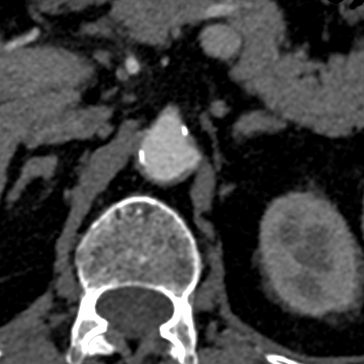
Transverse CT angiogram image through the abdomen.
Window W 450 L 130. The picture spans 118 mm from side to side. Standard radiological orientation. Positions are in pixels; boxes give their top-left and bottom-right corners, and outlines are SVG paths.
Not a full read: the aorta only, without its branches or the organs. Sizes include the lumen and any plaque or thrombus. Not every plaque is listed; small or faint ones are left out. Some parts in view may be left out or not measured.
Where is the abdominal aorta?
x1=137 y1=116 x2=202 y2=188.
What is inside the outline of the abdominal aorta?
Patent lumen: outline M163 116H173L179 122L184 144L192 150L188 158L192 165L176 175L161 178L154 177L153 172L143 166L141 148Z, near 210 HU. Non-calcified plaque or thrombus: (x=170, y=183), on the posterior side; (x=194, y=143), on the left side. Calcified plaque: (x=141, y=154), on the right side; (x=184, y=130), along the left anterior wall.
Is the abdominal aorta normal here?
Not aneurysmal, dissected or narrowed.
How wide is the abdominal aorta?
23 x 20 mm.